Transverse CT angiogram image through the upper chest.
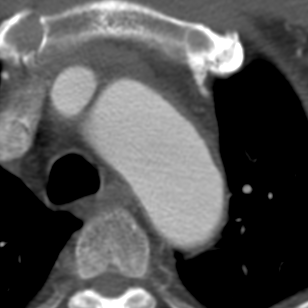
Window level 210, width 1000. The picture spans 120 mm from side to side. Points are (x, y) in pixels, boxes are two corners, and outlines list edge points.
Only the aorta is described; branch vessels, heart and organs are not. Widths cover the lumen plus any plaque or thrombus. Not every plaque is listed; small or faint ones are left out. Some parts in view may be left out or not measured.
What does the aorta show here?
Aortic arch outline (119, 79) (131, 79) (157, 93) (193, 126) (204, 142) (212, 164) (218, 170) (223, 190) (221, 213) (205, 239) (183, 246) (165, 237) (155, 227) (124, 176) (91, 142) (88, 121) (93, 102) (81, 103) (77, 99) (79, 85) (83, 81) (90, 81) (95, 97): single lumen, without dissection or stenosis; this cut does not show the true width, cut lengthwise, about 33 mm wide.